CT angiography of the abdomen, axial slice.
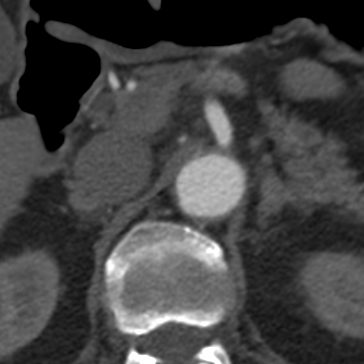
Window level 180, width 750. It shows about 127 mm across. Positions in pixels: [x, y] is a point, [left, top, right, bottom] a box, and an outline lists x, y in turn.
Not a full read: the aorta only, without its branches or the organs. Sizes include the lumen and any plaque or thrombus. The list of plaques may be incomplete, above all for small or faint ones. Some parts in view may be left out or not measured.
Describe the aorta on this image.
Abdominal aorta [177, 155, 243, 216]: not aneurysmal, dissected or narrowed, about 22 mm across. Contrast-filled lumen: near 330 HU.